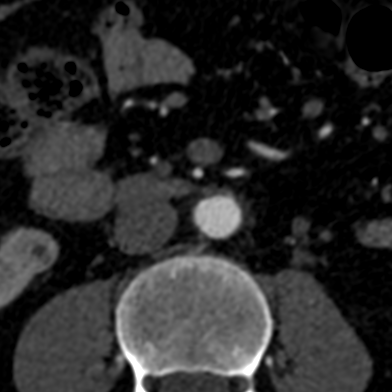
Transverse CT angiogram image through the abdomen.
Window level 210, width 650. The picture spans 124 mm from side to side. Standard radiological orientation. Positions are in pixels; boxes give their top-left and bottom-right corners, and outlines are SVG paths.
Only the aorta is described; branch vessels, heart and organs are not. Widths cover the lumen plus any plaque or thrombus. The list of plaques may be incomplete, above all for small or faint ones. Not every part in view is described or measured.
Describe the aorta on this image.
Abdominal aorta outline M212 197H229L240 210L238 225L225 236H210L195 221L199 203Z: no aneurysm, dissection or stenosis, measuring 15 by 13 mm.